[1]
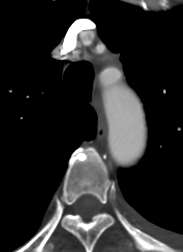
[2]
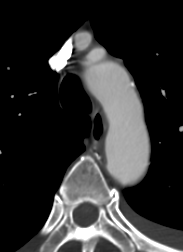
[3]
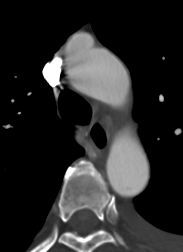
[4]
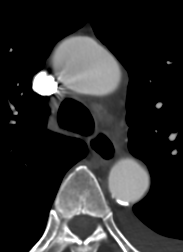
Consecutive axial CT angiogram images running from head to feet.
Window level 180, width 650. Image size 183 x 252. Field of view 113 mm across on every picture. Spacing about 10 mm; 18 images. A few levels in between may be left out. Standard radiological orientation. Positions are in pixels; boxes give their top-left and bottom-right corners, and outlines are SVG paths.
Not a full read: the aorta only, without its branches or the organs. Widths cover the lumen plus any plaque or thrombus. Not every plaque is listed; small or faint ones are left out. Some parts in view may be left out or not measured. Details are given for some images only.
Image 4. Ascending aorta outline M73 36L92 38L115 60L120 70V80L112 91L104 95L81 94L64 87L57 81L52 66L53 54L64 40Z: no dissection or stenosis seen; the true width is hard to judge on this cut, short axis about 34 mm (oblique cut). Descending aorta outline M122 158H131L148 175L147 189L139 200L130 204L116 202L111 198L107 189L110 170Z: not aneurysmal, dissected or narrowed, 29 x 26 mm. Calcified plaque: (x=123, y=203), along the posterior wall.
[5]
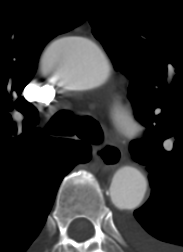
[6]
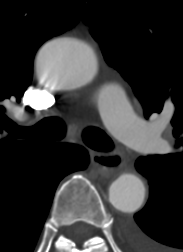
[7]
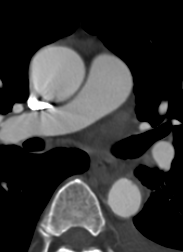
Image 7. Proximal ascending aorta (x=74, y=64): no dissection or stenosis seen. Descending aorta outline M120 178H126L137 183L143 193L141 209L130 217H119L113 214L107 204V193L112 184Z: single lumen, without aneurysm or stenosis, diameter about 24 mm.
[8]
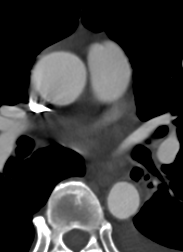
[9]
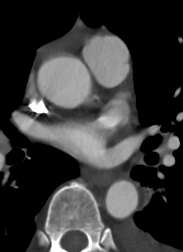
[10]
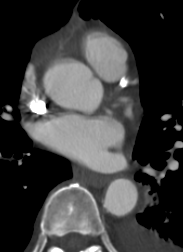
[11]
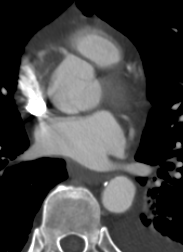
Image 10. Descending aorta outline M115 179L129 180L137 191V204L126 215H113L100 202L103 189Z: not aneurysmal, dissected or narrowed, 24 x 23 mm.
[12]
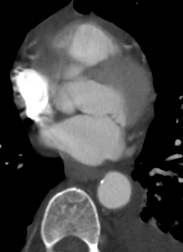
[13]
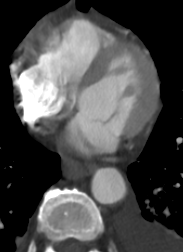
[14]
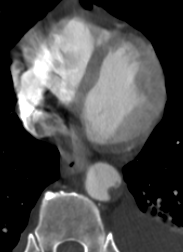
Image 12. Descending aorta outline M110 169L124 171L134 183V193L130 200L119 207L104 206L100 202L97 193V182L100 176Z: no aneurysm, dissection or stenosis, 25 x 24 mm.
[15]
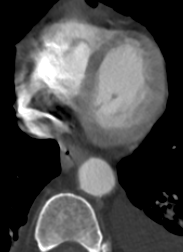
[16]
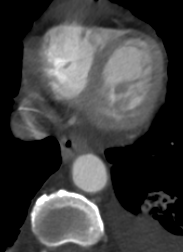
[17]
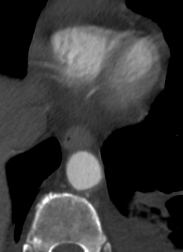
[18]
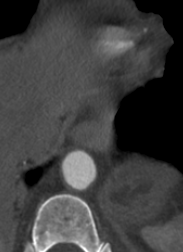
Image 17. Aorta outline M78 151H86L96 155L103 165V178L100 184L94 189L87 191L77 190L66 178V165L70 157Z: no aneurysm, dissection or stenosis, diameter about 25 mm.
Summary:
Borderline calibre of the proximal ascending aorta, seen on image 6. No dissection or stenosis on these images. Atherosclerosis, with calcified plaque and non-calcified plaque or thrombus.